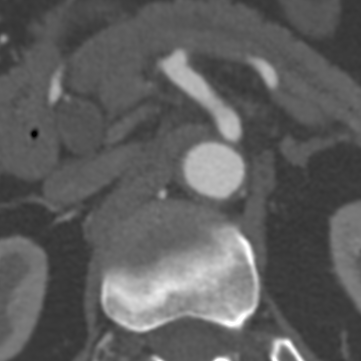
CT angiogram of the abdomen, axial slice.
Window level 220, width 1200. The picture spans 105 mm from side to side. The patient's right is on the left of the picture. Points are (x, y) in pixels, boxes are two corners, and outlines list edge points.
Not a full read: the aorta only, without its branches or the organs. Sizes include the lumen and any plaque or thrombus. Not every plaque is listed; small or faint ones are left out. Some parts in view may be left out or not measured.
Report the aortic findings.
Abdominal aorta (184, 143)-(243, 197): single lumen, without aneurysm or stenosis, about 17 mm across.